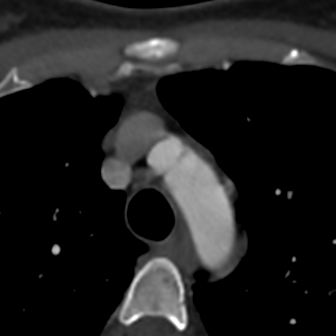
Transverse CT angiography image through the upper chest.
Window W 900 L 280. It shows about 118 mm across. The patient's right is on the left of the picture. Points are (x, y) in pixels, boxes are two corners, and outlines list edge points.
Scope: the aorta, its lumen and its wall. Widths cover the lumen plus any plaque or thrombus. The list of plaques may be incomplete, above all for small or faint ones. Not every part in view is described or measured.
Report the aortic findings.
Aortic arch outline (166, 140) (175, 140) (185, 154) (193, 154) (212, 173) (225, 196) (229, 221) (212, 234) (208, 244) (196, 240) (190, 219) (175, 194) (175, 187) (167, 179) (167, 171) (152, 162) (152, 150): unremarkable, cut lengthwise, about 14 mm wide. Lumen: about 400 HU.